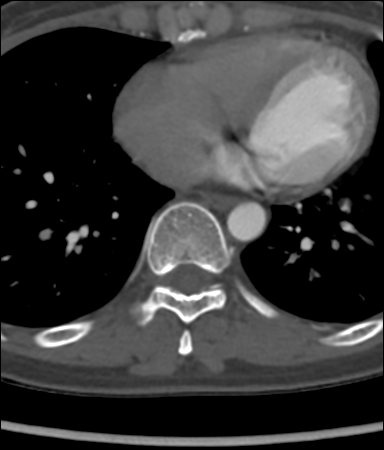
CT angiography of the chest, axial slice.
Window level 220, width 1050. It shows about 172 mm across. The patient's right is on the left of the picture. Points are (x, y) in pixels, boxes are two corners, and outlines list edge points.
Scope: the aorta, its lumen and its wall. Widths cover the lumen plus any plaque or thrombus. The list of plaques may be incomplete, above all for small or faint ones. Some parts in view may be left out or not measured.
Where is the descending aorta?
Outline (242, 204) (257, 204) (264, 213) (261, 230) (249, 239) (235, 237) (228, 228) (230, 214).
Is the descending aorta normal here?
Normal.
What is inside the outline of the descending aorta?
Patent lumen: about 400 HU.
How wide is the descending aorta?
18 x 15 mm.